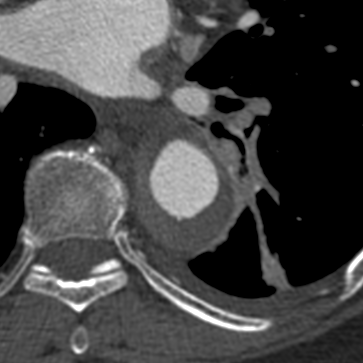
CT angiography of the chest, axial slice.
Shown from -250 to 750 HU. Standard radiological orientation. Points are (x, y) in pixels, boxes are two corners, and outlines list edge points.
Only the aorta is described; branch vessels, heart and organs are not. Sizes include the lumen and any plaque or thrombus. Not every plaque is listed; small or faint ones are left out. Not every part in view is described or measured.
Findings:
Descending aorta (138, 140)-(227, 247): non-enhancing wall thickening beside the lumen. Patent lumen: outline (173, 142) (185, 142) (197, 149) (208, 158) (215, 172) (213, 198) (189, 217) (168, 212) (152, 191) (152, 170) (163, 150), on the anterior side, taking 45% of the vessel's area. Wall thickening: (182, 235), around most of the circumference.
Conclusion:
Non-enhancing wall thickening of the descending aorta.